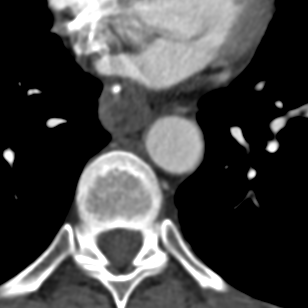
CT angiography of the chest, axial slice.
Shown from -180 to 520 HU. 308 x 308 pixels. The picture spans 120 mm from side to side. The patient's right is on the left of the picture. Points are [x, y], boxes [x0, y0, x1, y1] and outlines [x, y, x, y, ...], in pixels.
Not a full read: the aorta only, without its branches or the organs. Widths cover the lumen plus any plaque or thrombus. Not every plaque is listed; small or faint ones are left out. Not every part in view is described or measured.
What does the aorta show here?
Descending aorta [147, 118, 201, 172]: no aneurysm, dissection or stenosis, 22 x 20 mm. Patent lumen: about 300 HU.